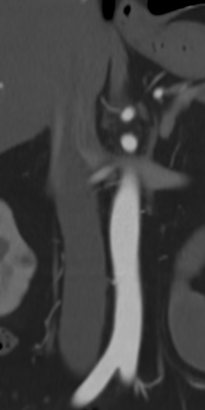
Coronal CT angiogram reformat of the abdominal aorta.
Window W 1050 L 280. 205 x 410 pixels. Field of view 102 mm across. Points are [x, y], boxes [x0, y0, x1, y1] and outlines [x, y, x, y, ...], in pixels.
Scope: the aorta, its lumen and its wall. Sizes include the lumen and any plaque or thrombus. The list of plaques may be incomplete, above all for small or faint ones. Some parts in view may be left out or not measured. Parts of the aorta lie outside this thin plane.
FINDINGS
Abdominal aorta outline [126, 173, 134, 175, 138, 199, 141, 201, 137, 255, 142, 334, 139, 338, 140, 347, 135, 364, 125, 364, 123, 367, 104, 367, 99, 364, 99, 360, 111, 341, 116, 304, 116, 288, 113, 282, 115, 276, 109, 238, 111, 213, 115, 195]: single lumen, without aneurysm or stenosis, greatest width here about 15 mm.
Conclusion:
No aneurysm, dissection or stenosis here.